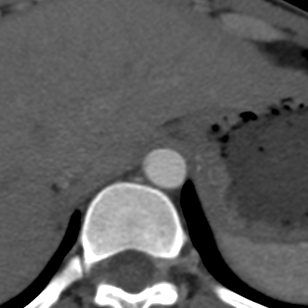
Transverse CT angiography image through the aorta.
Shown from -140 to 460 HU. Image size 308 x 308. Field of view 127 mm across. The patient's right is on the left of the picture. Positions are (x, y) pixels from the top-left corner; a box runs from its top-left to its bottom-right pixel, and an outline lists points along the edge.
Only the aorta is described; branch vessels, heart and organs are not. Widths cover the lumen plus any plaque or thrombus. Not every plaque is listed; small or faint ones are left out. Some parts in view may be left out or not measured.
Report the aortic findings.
Aorta (145, 149)-(185, 187): unremarkable, 18 x 15 mm.